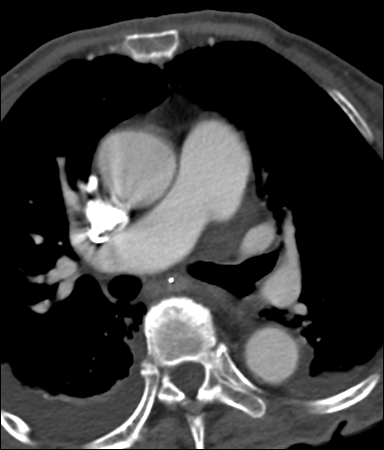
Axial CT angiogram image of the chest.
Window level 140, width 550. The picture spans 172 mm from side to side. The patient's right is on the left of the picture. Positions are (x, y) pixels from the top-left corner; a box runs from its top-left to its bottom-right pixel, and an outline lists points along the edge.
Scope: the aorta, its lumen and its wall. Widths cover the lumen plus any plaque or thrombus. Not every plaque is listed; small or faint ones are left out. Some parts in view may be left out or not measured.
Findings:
Ascending aorta outline (122, 132) (150, 135) (174, 157) (171, 179) (164, 191) (153, 200) (130, 201) (116, 194) (105, 183) (102, 146) (111, 135): single lumen, without dissection or stenosis; this cut does not show the true width, short axis about 30 mm (oblique cut).
Descending thoracic aorta outline (264, 329) (277, 329) (296, 345) (294, 367) (281, 380) (266, 380) (248, 364) (248, 343): not aneurysmal, dissected or narrowed, measuring 24 by 22 mm. Lumen: near 210 HU.
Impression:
No dissection or stenosis here.